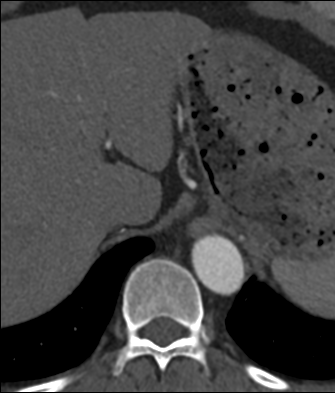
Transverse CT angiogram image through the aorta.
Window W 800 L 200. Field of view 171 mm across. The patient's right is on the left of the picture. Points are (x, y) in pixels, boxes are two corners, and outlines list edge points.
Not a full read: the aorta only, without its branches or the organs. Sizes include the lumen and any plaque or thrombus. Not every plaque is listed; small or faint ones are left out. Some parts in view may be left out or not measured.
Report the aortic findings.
Aorta (193, 236)-(243, 292): single lumen, without aneurysm or stenosis, short axis about 24 mm (oblique cut).